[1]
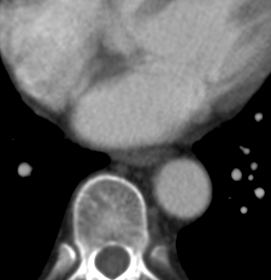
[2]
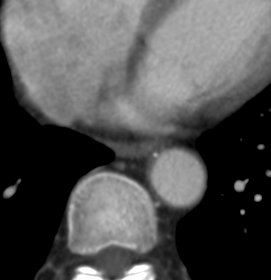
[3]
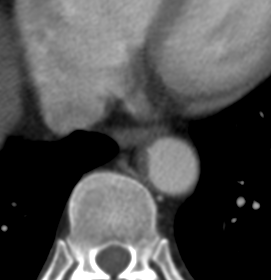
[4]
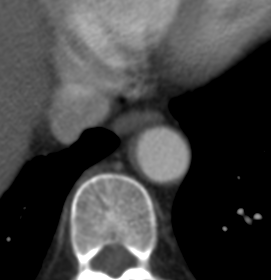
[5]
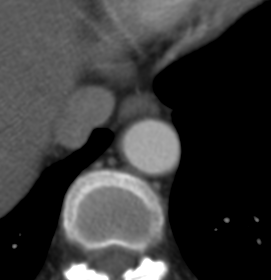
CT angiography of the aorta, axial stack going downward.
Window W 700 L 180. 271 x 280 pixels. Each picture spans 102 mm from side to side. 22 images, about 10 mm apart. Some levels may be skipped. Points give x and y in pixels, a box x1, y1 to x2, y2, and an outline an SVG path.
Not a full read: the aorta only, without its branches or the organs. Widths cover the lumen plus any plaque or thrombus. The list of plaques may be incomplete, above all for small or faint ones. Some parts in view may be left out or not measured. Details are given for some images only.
Image 1. Descending aorta x1=157 y1=161 x2=208 y2=217: no aneurysm, dissection or stenosis, about 21 mm across.
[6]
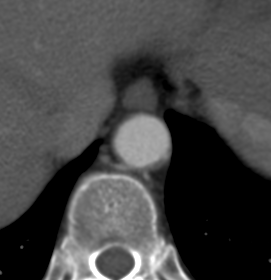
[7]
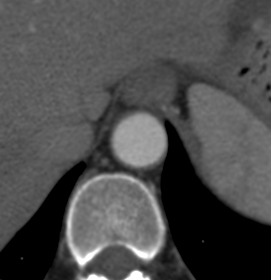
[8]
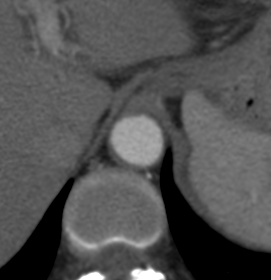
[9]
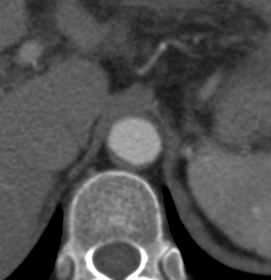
Image 9. Aorta x1=109 y1=118 x2=160 y2=163: no aneurysm, dissection or stenosis, measuring 20 by 17 mm.
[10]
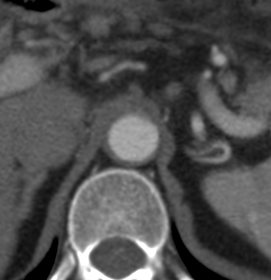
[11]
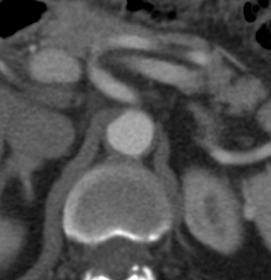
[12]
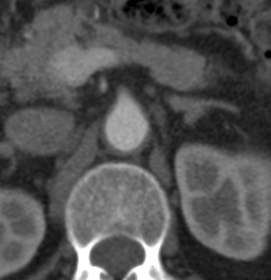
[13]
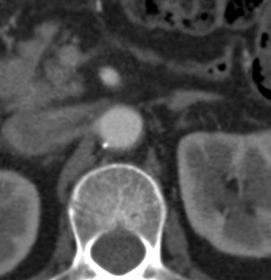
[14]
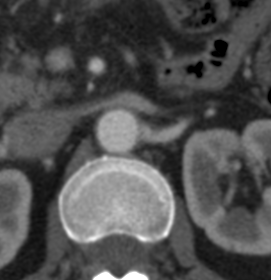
Image 14. Abdominal aorta x1=96 y1=109 x2=142 y2=152: not aneurysmal, dissected or narrowed, measuring 17 by 16 mm.
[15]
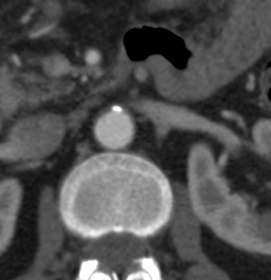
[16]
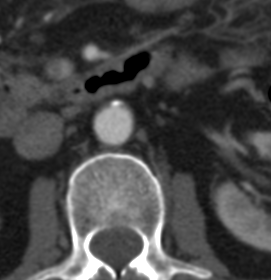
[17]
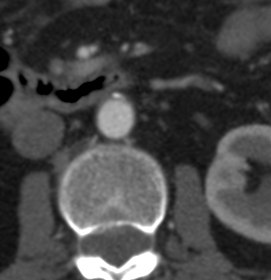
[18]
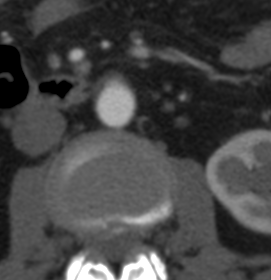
Image 16. Abdominal aorta x1=94 y1=100 x2=133 y2=143: not aneurysmal, dissected or narrowed, measuring 17 by 15 mm. Contrast-filled lumen: (x=113, y=126). Wall calcification: (x=115, y=103), along the anterior wall.
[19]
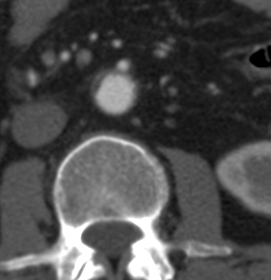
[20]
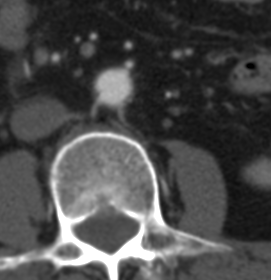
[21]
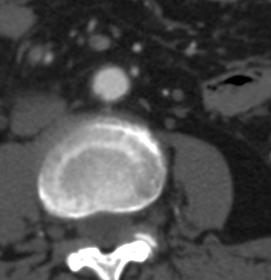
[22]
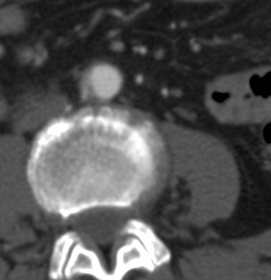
Image 19. Abdominal aorta x1=91 y1=69 x2=138 y2=113: single lumen, without aneurysm or stenosis, measuring 18 by 17 mm. Contrast-filled lumen: (x=115, y=93). Non-calcified wall material: (x=97, y=83), on the right anterior side.
Conclusion:
No aneurysm, dissection or stenosis on these images. Atherosclerosis, with calcified plaque and non-calcified plaque or thrombus.